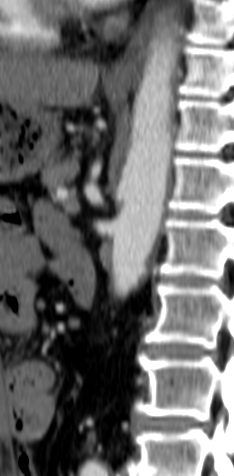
Sagittal CT angiography reformat of the abdominal aorta.
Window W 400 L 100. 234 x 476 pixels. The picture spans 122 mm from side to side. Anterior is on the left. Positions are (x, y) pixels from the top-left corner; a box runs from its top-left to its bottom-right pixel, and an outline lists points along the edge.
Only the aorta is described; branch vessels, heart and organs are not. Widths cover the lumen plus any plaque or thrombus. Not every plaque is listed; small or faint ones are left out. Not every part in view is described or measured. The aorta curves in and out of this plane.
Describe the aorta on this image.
[{"segment": "aorta from the descending thoracic part to the abdominal part", "location": "outline (166, 0) (185, 4) (185, 31) (175, 42) (180, 59) (173, 61) (169, 76) (172, 148) (163, 210) (145, 272) (119, 294) (110, 226) (123, 205) (116, 191) (132, 145) (134, 105) (152, 41) (150, 18)", "finding": "single lumen, without aneurysm or stenosis", "size": "up to about 24 mm wide on this picture", "non-calcified plaque or thrombus": "(148, 53); outline (166, 0) (178, 0) (184, 4) (182, 9) (185, 11) (182, 16) (184, 20) (179, 31) (182, 35) (180, 41) (173, 41) (168, 34) (164, 34) (161, 41) (157, 38) (153, 41) (150, 38) (152, 34) (150, 31) (151, 18) (155, 13) (160, 12) (160, 4)"}]